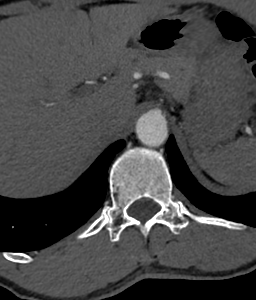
CT angiogram of the aorta, axial slice.
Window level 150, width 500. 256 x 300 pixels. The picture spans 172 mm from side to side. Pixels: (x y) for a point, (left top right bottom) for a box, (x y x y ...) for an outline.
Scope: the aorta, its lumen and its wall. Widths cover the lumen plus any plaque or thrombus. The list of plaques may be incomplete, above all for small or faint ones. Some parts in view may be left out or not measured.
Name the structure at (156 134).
Patent lumen of the aorta.
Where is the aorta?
Outline (150 111 158 112 165 122 165 136 158 144 145 143 137 132 139 119).
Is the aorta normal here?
Not aneurysmal, dissected or narrowed.
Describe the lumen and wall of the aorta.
Patent lumen: near 220 HU.
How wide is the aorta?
23 x 19 mm.